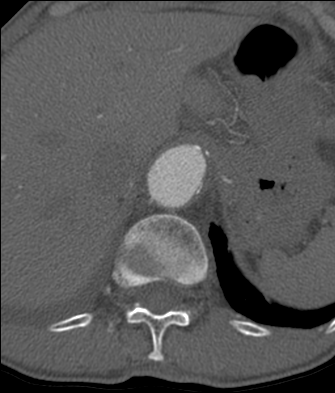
Transverse CT angiogram image through the aorta.
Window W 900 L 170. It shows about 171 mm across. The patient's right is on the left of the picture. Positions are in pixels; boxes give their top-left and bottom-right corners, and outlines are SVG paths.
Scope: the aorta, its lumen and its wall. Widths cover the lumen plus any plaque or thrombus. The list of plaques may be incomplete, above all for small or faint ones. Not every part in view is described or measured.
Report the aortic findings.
Aorta x1=148 y1=144 x2=205 y2=206: single lumen, without dissection or stenosis; this cut does not show the true width, short axis about 26 mm (oblique cut).